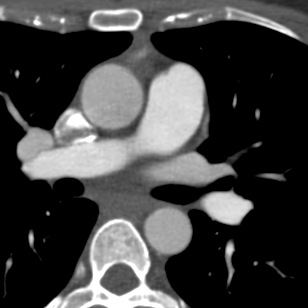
CT of the chest, axial slice.
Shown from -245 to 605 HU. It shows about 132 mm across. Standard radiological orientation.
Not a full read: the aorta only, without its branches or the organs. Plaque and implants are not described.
Aortic parts shown: ascending aorta and descending thoracic aorta.
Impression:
This is an arterial-phase CT angiogram. Attenuation in the aorta is near 300 HU. Normal aorta.